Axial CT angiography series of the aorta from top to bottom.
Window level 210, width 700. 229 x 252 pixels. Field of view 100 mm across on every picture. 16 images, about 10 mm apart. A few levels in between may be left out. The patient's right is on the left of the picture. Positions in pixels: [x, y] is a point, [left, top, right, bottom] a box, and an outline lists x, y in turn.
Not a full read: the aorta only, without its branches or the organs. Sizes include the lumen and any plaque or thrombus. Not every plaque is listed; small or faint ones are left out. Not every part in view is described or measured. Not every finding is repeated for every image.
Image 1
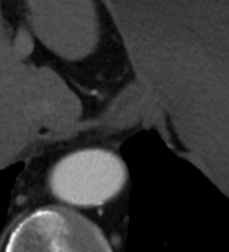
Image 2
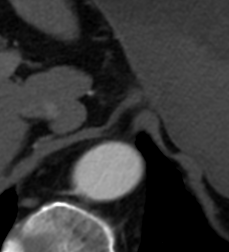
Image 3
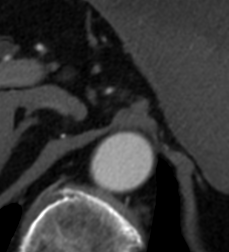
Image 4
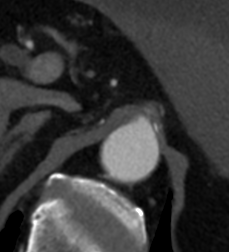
Image 3. Aorta outline [117, 133, 133, 133, 140, 136, 150, 147, 151, 164, 145, 178, 136, 186, 111, 190, 95, 180, 92, 161, 100, 145]: not aneurysmal, dissected or narrowed, short axis about 24 mm (oblique cut).
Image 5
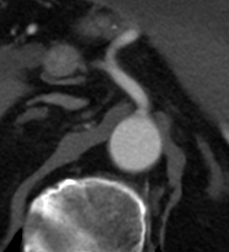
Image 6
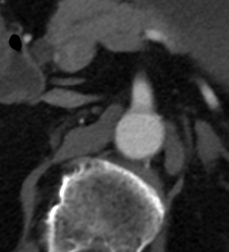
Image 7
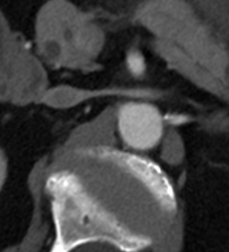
Image 7. Aorta outline [132, 104, 151, 105, 161, 115, 161, 134, 150, 147, 132, 147, 120, 133, 120, 119]: not aneurysmal, dissected or narrowed, diameter about 19 mm.
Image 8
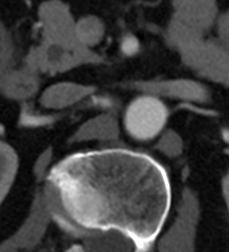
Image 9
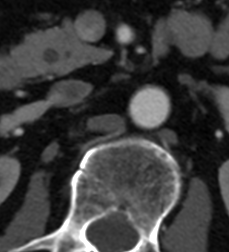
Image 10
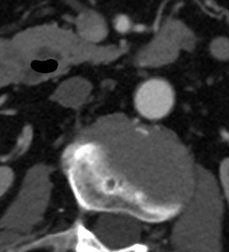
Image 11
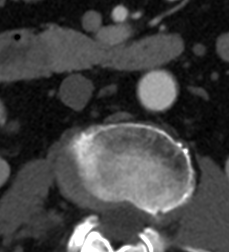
Image 8. Aorta outline [143, 96, 151, 96, 165, 107, 165, 120, 162, 127, 151, 137, 137, 138, 126, 127, 126, 112, 134, 101]: no aneurysm, dissection or stenosis, about 18 mm across.
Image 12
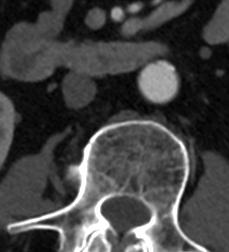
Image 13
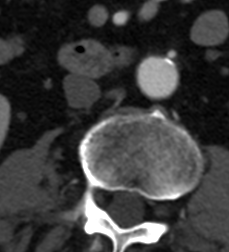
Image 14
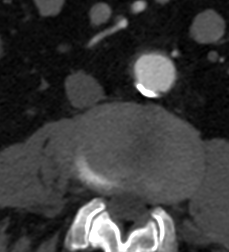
Image 12. Abdominal aorta outline [157, 62, 166, 62, 176, 76, 176, 90, 165, 101, 152, 101, 140, 89, 142, 71, 149, 64]: not aneurysmal, dissected or narrowed, about 17 mm across.
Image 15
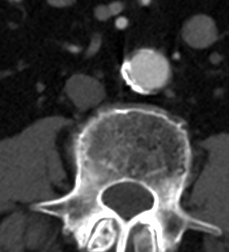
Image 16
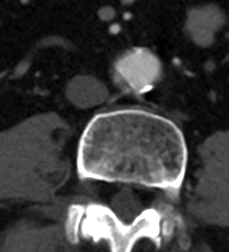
Image 16. Abdominal aorta outline [133, 45, 147, 47, 157, 61, 157, 75, 153, 79, 153, 87, 147, 92, 131, 92, 126, 87, 126, 79, 114, 73, 117, 62]: no aneurysm, dissection or stenosis, 21 x 18 mm. Wall calcification: [147, 88], on the left posterior side.
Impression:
No aneurysm, dissection or stenosis on these images. Atherosclerosis, with calcified plaque.